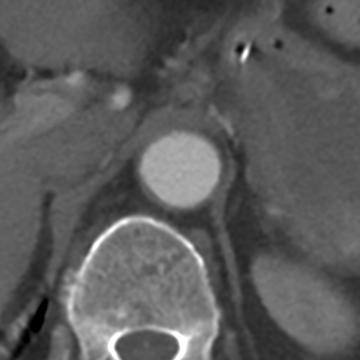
Transverse CT angiography image through the aorta.
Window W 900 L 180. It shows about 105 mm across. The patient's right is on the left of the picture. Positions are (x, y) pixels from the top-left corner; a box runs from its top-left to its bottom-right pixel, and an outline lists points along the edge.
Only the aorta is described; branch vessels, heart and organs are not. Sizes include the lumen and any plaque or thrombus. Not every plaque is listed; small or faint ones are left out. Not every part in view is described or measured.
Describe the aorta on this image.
Aorta: (136, 132)-(218, 214)
- finding: single lumen, without aneurysm or stenosis
- size: measuring 25 by 22 mm
- lumen: about 320 HU
- non-calcified plaque or thrombus: outline (138, 173) (161, 201) (183, 206) (183, 211) (166, 214) (152, 207) (136, 184), on the right posterior side